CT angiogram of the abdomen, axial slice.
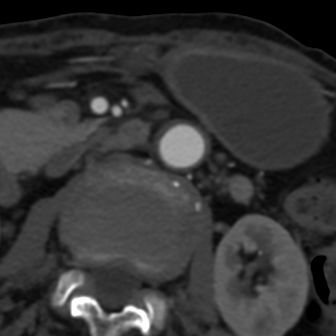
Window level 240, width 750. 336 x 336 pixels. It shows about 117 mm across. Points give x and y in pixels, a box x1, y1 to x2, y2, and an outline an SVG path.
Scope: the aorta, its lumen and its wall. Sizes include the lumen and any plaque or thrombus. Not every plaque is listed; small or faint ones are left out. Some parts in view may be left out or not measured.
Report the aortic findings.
Abdominal aorta x1=161 y1=126 x2=203 y2=165: single lumen, without aneurysm or stenosis, measuring 15 by 14 mm. Contrast-filled lumen: about 340 HU.